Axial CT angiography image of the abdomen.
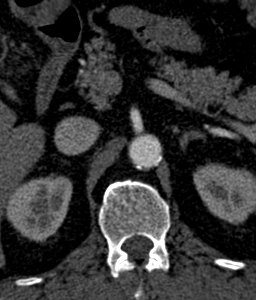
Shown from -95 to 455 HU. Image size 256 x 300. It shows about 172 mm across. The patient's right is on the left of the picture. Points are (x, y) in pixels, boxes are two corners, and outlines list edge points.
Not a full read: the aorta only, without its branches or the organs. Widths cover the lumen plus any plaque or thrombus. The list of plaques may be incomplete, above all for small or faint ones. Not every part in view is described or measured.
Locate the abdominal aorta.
Outline (142, 135) (150, 135) (155, 138) (162, 149) (162, 155) (159, 162) (148, 169) (137, 168) (131, 162) (128, 155) (128, 149) (131, 142).
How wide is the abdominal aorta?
About 23 mm across.
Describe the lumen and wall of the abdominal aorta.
Contrast-filled lumen: outline (147, 135) (157, 140) (160, 151) (156, 158) (157, 164) (145, 167) (134, 162) (130, 156) (130, 149) (132, 143) (138, 137). Calcified plaque: (139, 167), along the right posterior wall; (159, 158), on the left posterior side.
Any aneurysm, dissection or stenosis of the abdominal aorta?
Single lumen, without aneurysm or stenosis.